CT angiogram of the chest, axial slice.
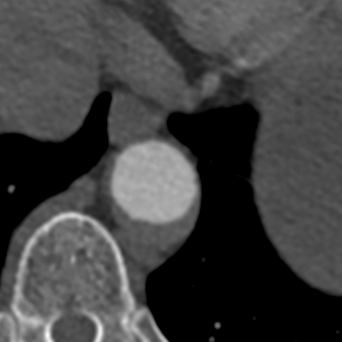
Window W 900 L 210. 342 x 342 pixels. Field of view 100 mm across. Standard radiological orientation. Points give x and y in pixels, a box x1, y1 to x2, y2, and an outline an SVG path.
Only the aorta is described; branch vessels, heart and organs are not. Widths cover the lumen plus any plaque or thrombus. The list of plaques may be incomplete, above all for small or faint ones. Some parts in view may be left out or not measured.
FINDINGS
Descending aorta x1=111 y1=141 x2=199 y2=246: single lumen, without aneurysm or stenosis, about 29 mm across. Patent lumen: outline M146 141H160L179 151L195 174V197L174 221L133 219L113 197L115 161L130 146Z, on the anterior side, about 340 HU. Non-calcified wall material: (x=156, y=234), along the posterior wall, near 70 HU.
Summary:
No aneurysm, dissection or stenosis here. Atherosclerosis, with non-calcified plaque or thrombus.